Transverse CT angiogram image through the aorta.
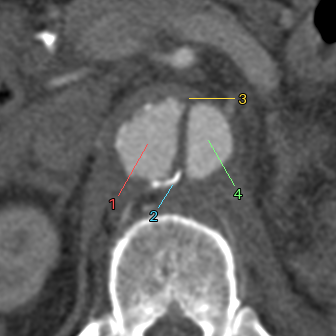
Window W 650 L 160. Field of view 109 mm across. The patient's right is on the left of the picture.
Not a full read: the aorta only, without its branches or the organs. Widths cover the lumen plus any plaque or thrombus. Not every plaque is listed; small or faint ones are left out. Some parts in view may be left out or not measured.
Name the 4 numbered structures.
1. False lumen of the aorta.
2. Calcified plaque in the aorta.
3. Non-calcified wall material in the aorta.
4. True lumen of the aorta.
Dissection of the aorta. Aortic wall calcification.